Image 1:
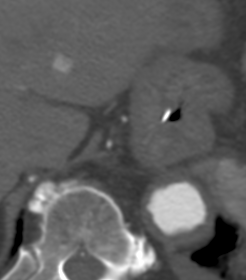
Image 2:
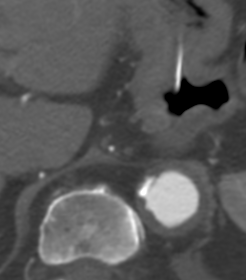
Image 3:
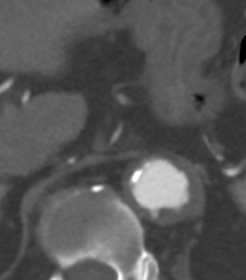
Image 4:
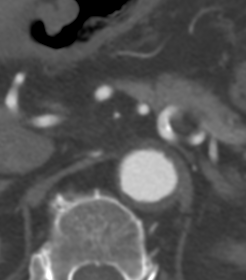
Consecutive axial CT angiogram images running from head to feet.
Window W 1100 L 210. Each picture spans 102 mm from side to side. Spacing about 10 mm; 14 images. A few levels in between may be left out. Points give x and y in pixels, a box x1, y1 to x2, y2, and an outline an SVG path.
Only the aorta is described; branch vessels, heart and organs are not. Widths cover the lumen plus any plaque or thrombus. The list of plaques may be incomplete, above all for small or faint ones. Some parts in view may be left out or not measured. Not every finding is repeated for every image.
Image 4. Abdominal aorta x1=121 y1=151 x2=180 y2=210: wider than usual, about 26 mm across. Patent lumen: (x=147, y=176). Non-calcified wall material: (x=156, y=205), along the left posterior wall.
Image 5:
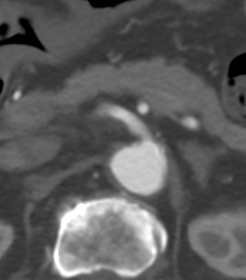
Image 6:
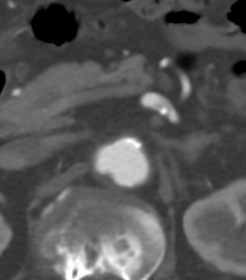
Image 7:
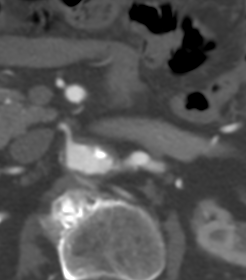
Image 5. Abdominal aorta x1=108 y1=142 x2=167 y2=197: not aneurysmal, dissected or narrowed, diameter about 24 mm. Patent lumen: (x=139, y=169). Non-calcified wall material: (x=117, y=186), on the right posterior side.
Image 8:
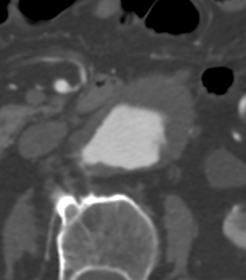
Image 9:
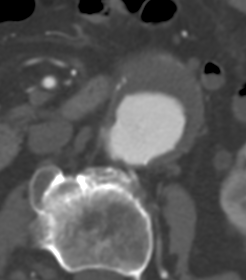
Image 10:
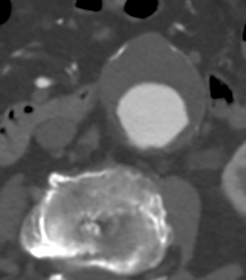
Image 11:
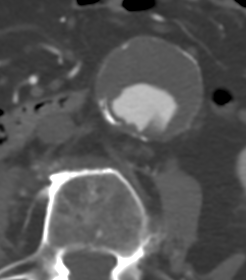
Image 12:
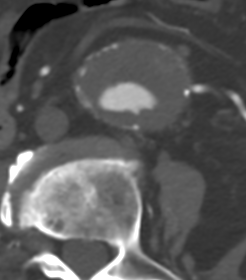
Image 11. Abdominal aorta x1=99 y1=37 x2=200 y2=140: aneurysmal dilatation, about 42 mm across. Patent lumen: (x=140, y=104), on the posterior side. Non-calcified wall material: (x=156, y=64).
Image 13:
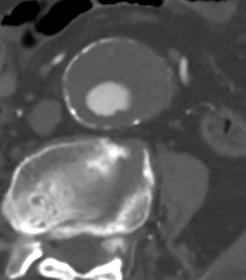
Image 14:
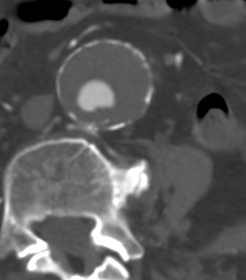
Image 13. Abdominal aorta x1=63 y1=35 x2=169 y2=128: aneurysmal, short axis about 38 mm (oblique cut). Patent lumen: (x=106, y=99), on the right posterior side. Non-calcified wall material: (x=140, y=75).
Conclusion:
Aneurysm of the abdominal aorta, seen from images 8 to 14, widest on image 11 (short axis about 42 mm). Mild dilatation of the aorta, seen from images 2 to 3. Calcified and non-calcified wall material.